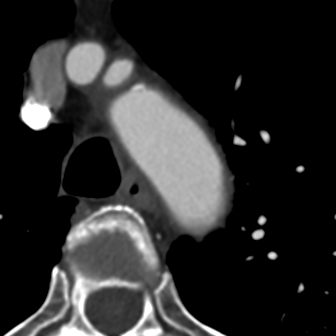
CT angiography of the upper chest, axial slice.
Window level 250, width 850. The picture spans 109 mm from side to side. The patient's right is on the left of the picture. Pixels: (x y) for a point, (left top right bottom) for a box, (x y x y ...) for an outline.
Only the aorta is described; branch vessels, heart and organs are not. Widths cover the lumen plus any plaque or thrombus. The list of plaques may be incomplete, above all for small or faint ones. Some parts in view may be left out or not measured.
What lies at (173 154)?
Patent lumen of the aortic arch.
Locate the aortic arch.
Outline (134 82 143 82 184 115 213 150 220 165 220 195 215 211 205 221 181 219 123 142 113 122 113 105).
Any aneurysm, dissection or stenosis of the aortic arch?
No aneurysm, dissection or stenosis.
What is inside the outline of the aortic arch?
Patent lumen: near 420 HU.
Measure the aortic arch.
Cut lengthwise, about 22 mm wide.